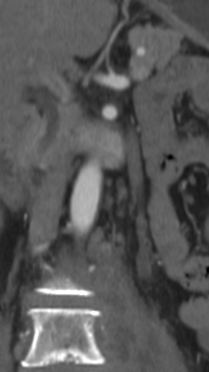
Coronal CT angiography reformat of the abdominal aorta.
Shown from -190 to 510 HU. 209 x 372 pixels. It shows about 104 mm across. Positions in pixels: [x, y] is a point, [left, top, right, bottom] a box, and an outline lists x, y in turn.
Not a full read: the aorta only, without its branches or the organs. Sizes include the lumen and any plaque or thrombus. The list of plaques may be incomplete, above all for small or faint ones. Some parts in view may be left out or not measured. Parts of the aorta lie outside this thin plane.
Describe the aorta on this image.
[{"segment": "abdominal aorta", "location": "outline [88, 163, 98, 164, 98, 202, 87, 229, 78, 230, 75, 225, 72, 225, 72, 196, 76, 181]", "finding": "normal", "size": "up to about 13 mm wide on this picture"}]